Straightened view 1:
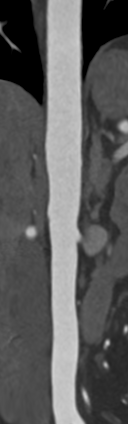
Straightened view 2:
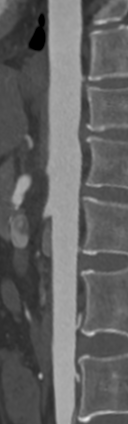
Straightened (curved planar) CT angiogram reformats of the aorta in two planes at right angles.
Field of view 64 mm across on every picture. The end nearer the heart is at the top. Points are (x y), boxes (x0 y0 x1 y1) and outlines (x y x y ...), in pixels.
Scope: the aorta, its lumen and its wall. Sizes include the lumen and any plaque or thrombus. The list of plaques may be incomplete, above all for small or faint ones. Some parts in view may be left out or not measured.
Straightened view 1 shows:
[{"segment": "aorta from the descending thoracic part to the abdominal part", "location": "outline (48 0 80 0 82 121 80 198 76 218 80 239 75 245 78 355 74 404 84 423 56 423 53 411 52 242 47 215 50 184 45 147)", "finding": "normal", "size": "greatest width here about 18 mm"}]
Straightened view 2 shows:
[{"segment": "aorta from the descending thoracic part to the abdominal part", "location": "outline (49 0 80 0 81 5 79 61 82 80 77 131 81 173 75 265 75 409 72 423 57 423 56 420 52 363 52 221 43 212 50 189 46 172 50 128)", "finding": "unremarkable", "size": "up to about 17 mm wide on this picture"}]
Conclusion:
Normal aorta here.